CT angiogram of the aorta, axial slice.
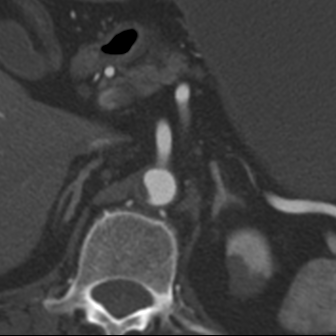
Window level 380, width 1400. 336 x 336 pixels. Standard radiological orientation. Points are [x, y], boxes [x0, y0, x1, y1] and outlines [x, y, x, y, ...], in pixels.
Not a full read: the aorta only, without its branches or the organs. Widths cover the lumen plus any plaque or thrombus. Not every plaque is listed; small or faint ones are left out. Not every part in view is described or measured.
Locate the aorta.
[137, 167, 176, 204].
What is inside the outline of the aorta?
Contrast-filled lumen: outline [152, 169, 165, 170, 174, 180, 174, 194, 164, 204, 150, 203, 144, 175], 80% of the cross-section. Wall thickening: outline [141, 176, 149, 193, 148, 202, 141, 198, 137, 190], on the right side, about 50 HU.
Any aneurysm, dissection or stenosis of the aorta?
Non-enhancing wall thickening beside the lumen.